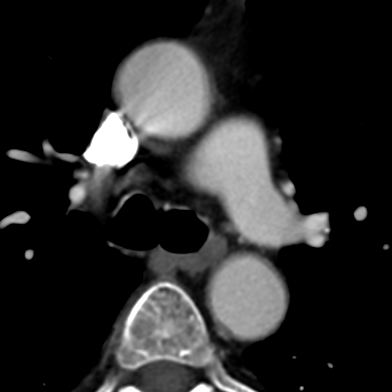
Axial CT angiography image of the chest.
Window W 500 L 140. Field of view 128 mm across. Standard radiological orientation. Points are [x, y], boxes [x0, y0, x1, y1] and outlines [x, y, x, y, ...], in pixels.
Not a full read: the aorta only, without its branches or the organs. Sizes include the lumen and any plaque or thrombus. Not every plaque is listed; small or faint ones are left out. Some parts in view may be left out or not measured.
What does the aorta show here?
Ascending aorta outline [150, 43, 185, 49, 210, 75, 214, 89, 212, 109, 185, 134, 145, 134, 123, 116, 114, 100, 110, 88, 112, 73]: no aneurysm, dissection or stenosis, diameter about 32 mm. Lumen: outline [158, 45, 185, 49, 201, 72, 205, 98, 203, 116, 185, 134, 158, 134, 157, 129, 164, 125, 162, 122, 142, 128, 127, 111, 127, 95, 131, 93, 128, 91, 131, 84, 125, 82, 127, 66, 139, 52, 156, 51]. Non-calcified wall material: [118, 86], on the right side; [209, 92], on the left side.
Descending thoracic aorta outline [231, 250, 271, 260, 285, 274, 293, 293, 287, 316, 263, 336, 231, 336, 211, 320, 206, 309, 209, 272]: no aneurysm, dissection or stenosis, diameter about 29 mm. Lumen: outline [241, 258, 261, 262, 279, 283, 283, 295, 281, 306, 275, 307, 275, 322, 257, 334, 237, 334, 217, 316, 213, 306, 217, 274, 227, 264]. Non-calcified wall material: [232, 256], on the right anterior side; [286, 290], along the left wall.